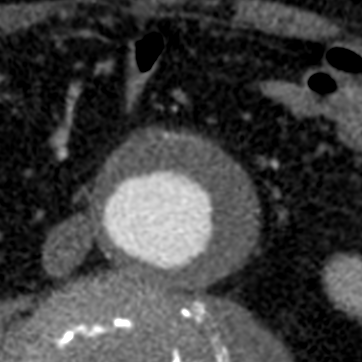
CT angiogram of the abdomen, axial slice.
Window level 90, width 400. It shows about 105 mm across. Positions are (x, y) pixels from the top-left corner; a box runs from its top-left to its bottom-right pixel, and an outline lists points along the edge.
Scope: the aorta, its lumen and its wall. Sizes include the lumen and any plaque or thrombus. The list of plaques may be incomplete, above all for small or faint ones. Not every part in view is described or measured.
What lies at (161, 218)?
Lumen of the abdominal aorta.
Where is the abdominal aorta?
(91, 129)-(258, 292).
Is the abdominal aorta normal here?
Aneurysm.
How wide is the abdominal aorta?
Diameter about 48 mm.
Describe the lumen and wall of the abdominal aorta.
Lumen: outline (158, 171) (184, 175) (196, 182) (210, 201) (210, 236) (203, 250) (189, 262) (166, 268) (129, 255) (110, 238) (103, 224) (105, 204) (124, 180), near 210 HU. Non-calcified wall material: (229, 193), nearly circumferential.